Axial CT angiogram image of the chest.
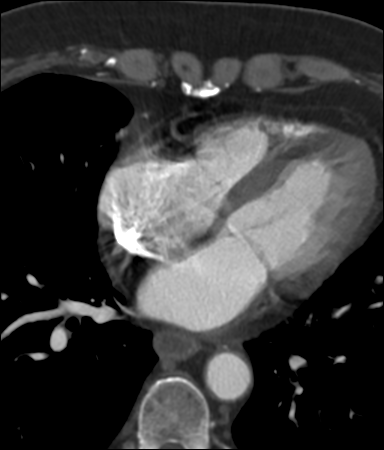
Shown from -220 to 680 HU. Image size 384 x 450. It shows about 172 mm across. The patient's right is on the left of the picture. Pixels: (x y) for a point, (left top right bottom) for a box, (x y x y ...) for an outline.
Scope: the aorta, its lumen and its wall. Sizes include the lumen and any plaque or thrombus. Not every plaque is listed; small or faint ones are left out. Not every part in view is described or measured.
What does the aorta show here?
Descending thoracic aorta (209 353 249 398): single lumen, without aneurysm or stenosis, 21 x 18 mm. Lumen: near 410 HU.